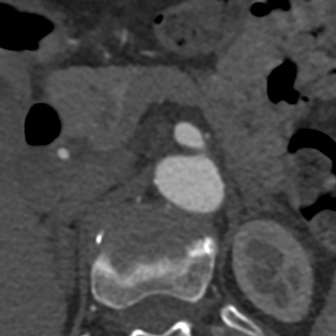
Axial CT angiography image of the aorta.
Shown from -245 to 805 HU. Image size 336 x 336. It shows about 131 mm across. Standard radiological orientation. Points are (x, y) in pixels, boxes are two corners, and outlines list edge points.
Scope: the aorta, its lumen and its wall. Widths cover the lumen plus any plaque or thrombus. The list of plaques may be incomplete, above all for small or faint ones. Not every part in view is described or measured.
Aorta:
Aorta (155, 155)-(224, 212): single lumen, without aneurysm or stenosis, about 22 mm wide, cut at a slant. Contrast-filled lumen: near 420 HU.
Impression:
No aneurysm, dissection or stenosis here.